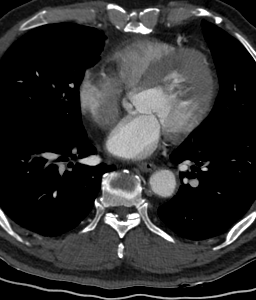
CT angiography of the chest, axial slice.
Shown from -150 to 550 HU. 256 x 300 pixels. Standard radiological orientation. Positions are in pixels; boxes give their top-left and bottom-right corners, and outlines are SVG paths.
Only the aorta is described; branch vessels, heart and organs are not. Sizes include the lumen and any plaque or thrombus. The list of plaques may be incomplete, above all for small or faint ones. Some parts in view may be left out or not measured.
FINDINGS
Descending aorta x1=150 y1=171 x2=177 y2=197: not aneurysmal, dissected or narrowed. Non-calcified wall material: (x=176, y=187), along the left wall, about 70 HU.
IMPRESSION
No aneurysm, dissection or stenosis here. Atherosclerosis, with non-calcified plaque or thrombus.